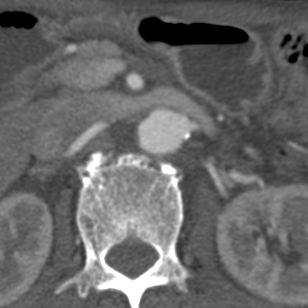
Transverse CT angiogram image through the abdomen.
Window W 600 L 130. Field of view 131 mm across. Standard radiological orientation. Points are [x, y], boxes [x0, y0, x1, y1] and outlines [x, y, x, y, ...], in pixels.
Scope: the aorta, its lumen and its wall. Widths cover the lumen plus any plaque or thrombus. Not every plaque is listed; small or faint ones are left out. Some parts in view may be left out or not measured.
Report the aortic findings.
Abdominal aorta: [135, 109, 192, 152]
- finding: no aneurysm, dissection or stenosis
- size: about 19 mm wide, cut at a slant
- contrast-filled lumen: near 250 HU
- non-calcified plaque or thrombus: [144, 115], on the right anterior side
- calcified plaque: [187, 135], on the left side